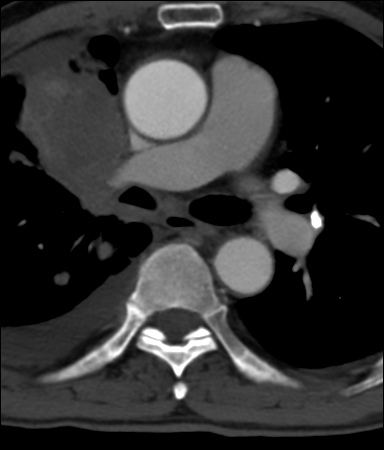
Axial CT angiogram image of the chest.
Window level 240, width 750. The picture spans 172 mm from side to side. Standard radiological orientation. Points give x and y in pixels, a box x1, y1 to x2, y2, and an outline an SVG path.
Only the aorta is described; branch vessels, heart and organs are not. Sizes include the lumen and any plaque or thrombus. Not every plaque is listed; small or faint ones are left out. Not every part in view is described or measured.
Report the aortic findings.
Ascending aorta outline M161 60L182 63L200 78L204 87V107L197 120L184 132L168 137H153L140 131L132 123L126 110L125 96L131 78L144 66Z: borderline in width, below aneurysm size; no dissection or stenosis, 36 x 34 mm. Lumen: near 370 HU.
Descending thoracic aorta outline M234 240H252L267 253L269 273L264 283L254 290H237L219 273L218 255Z: no aneurysm, dissection or stenosis, diameter about 24 mm.